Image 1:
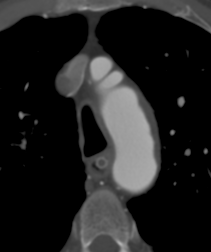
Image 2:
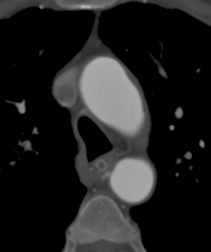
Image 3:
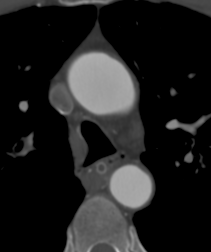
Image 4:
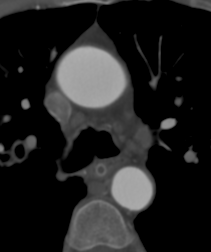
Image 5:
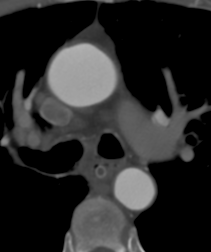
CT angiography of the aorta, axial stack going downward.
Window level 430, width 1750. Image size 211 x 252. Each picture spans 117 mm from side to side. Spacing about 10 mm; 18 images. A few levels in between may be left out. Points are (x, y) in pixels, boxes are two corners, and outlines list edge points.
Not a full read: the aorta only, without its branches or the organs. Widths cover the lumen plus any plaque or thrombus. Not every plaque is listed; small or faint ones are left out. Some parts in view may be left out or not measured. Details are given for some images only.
Image 5. Ascending aorta (48, 43)-(117, 107): borderline in width, below aneurysm size; no dissection or stenosis, about 37 mm across. Descending thoracic aorta (114, 167)-(154, 209): no aneurysm, dissection or stenosis, about 23 mm across.
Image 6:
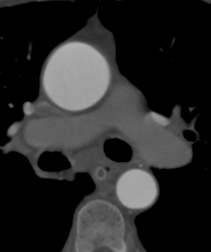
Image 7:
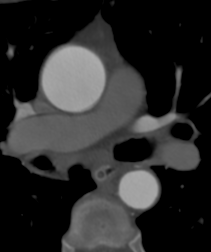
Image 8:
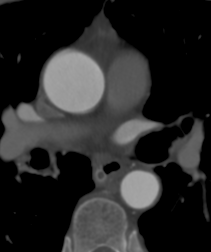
Image 7. Ascending aorta (42, 45)-(106, 112): borderline in width, below aneurysm size; no dissection or stenosis, measuring 38 by 36 mm. Descending thoracic aorta (119, 169)-(158, 208): single lumen, without aneurysm or stenosis, diameter about 22 mm.
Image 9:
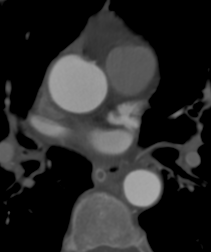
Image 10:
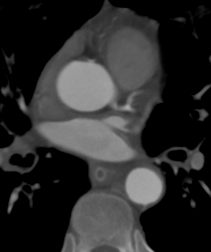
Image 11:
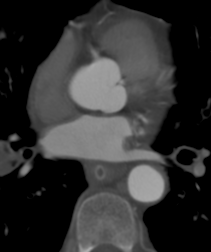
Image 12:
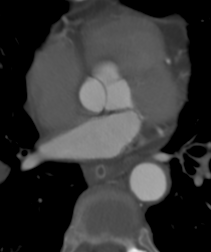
Image 12. Descending thoracic aorta (130, 162)-(166, 201): no aneurysm, dissection or stenosis, 22 x 20 mm.
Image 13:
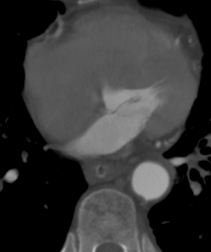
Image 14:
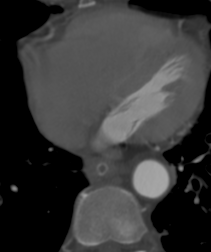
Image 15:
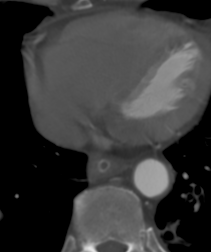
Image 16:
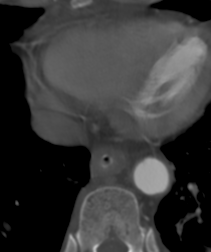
Image 16. Descending thoracic aorta (133, 157)-(168, 194): not aneurysmal, dissected or narrowed, measuring 21 by 20 mm.
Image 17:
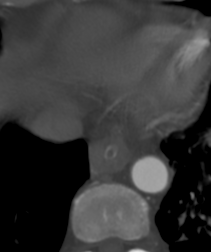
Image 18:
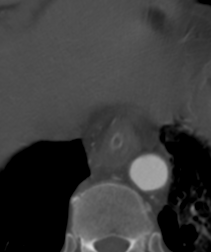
Image 18. Aorta (130, 154)-(167, 190): single lumen, without aneurysm or stenosis, measuring 22 by 20 mm.
Summary:
Borderline calibre of the ascending aorta, seen from images 4 to 8. No dissection or stenosis on these images.